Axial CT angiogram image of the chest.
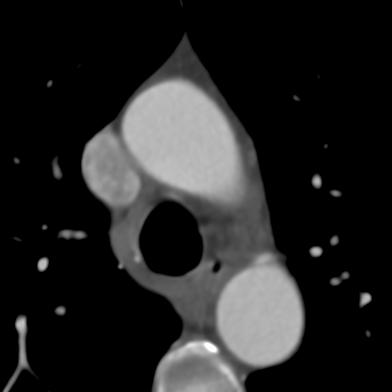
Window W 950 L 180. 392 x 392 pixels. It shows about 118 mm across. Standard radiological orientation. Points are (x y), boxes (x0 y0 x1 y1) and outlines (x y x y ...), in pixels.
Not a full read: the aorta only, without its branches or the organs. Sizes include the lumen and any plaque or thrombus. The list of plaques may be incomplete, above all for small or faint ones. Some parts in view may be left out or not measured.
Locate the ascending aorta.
(124 80 239 198).
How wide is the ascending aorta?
About 29 mm wide, cut at a slant.
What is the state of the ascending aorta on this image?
Not aneurysmal, dissected or narrowed.
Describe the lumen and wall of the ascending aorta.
Contrast-filled lumen: near 390 HU.
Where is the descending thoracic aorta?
(217 262 301 365).
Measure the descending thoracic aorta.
About 26 mm wide, cut at a slant.
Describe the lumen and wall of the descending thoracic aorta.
Contrast-filled lumen: about 360 HU.
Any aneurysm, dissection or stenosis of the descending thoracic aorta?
Single lumen, without aneurysm or stenosis.